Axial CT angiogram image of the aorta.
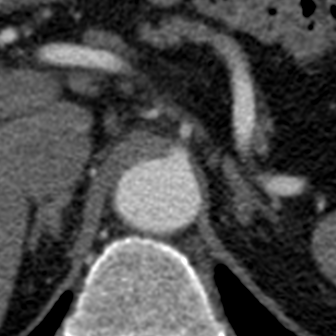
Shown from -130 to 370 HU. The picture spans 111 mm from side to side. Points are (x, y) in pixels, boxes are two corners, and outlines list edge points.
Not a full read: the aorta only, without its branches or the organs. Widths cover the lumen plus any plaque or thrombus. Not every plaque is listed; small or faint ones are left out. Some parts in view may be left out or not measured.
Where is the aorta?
(117, 161)-(199, 231).
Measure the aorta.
28 x 23 mm.
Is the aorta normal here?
No aneurysm, dissection or stenosis.
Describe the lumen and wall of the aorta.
Contrast-filled lumen: near 220 HU.